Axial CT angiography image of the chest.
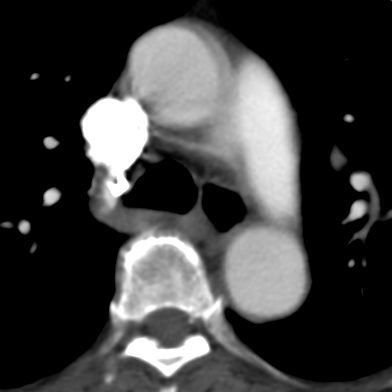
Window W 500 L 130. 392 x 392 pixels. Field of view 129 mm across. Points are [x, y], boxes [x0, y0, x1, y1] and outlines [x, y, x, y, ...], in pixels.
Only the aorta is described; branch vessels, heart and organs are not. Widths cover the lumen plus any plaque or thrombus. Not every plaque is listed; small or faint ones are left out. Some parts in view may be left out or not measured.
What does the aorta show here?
[{"segment": "ascending aorta", "location": "[132, 19, 227, 124]", "finding": "single lumen, without aneurysm or stenosis", "size": "diameter about 33 mm"},
{"segment": "descending aorta", "location": "[228, 230, 302, 313]", "finding": "no aneurysm, dissection or stenosis", "size": "about 25 mm wide, cut at a slant"}]